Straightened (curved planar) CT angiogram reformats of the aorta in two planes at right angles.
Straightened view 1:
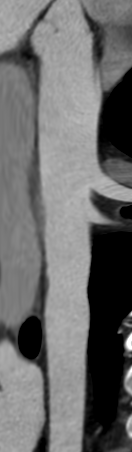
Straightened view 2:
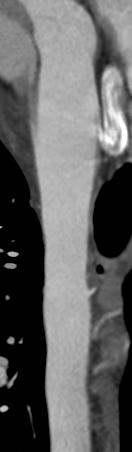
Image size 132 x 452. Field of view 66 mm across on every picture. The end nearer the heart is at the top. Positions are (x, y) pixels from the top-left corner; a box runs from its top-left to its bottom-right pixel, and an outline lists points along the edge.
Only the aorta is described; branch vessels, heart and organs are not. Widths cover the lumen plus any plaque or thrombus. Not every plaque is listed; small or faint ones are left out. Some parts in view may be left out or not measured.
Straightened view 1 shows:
Aorta from the ascending part to the descending thoracic part (33, 0)-(107, 451): not aneurysmal, dissected or narrowed, greatest width here about 30 mm.
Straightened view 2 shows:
Aorta from the ascending part to the descending thoracic part (31, 0)-(99, 451): no aneurysm, dissection or stenosis, greatest width here about 30 mm.
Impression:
No aneurysm, dissection or stenosis here.